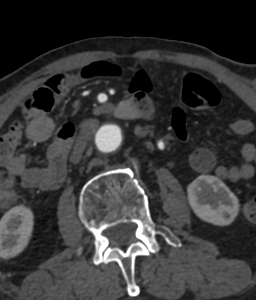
Transverse CT angiography image through the abdomen.
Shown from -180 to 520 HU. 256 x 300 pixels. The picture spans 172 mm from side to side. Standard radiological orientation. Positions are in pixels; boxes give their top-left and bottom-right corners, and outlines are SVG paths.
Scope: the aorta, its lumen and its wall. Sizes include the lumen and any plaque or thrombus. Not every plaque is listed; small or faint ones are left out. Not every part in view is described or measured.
Aorta:
Abdominal aorta x1=95 y1=125 x2=121 y2=151: not aneurysmal, dissected or narrowed, about 18 mm across.
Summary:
No aneurysm, dissection or stenosis here.